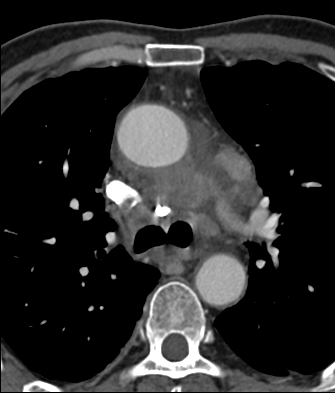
Axial CT angiography image of the chest.
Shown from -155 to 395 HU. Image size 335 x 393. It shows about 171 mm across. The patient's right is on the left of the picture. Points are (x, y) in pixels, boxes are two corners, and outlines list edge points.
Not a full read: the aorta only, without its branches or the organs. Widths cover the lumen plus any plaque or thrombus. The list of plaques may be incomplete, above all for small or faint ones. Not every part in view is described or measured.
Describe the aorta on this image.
[{"segment": "ascending aorta", "location": "(118, 105)-(186, 165)", "finding": "no aneurysm, dissection or stenosis", "size": "about 33 mm across"},
{"segment": "descending aorta", "location": "(197, 255)-(244, 303)", "finding": "not aneurysmal, dissected or narrowed", "size": "about 24 mm across"}]